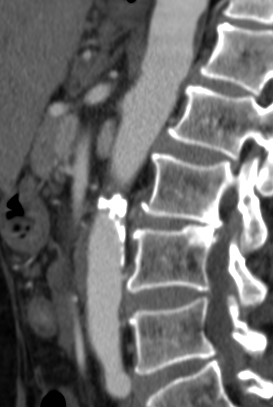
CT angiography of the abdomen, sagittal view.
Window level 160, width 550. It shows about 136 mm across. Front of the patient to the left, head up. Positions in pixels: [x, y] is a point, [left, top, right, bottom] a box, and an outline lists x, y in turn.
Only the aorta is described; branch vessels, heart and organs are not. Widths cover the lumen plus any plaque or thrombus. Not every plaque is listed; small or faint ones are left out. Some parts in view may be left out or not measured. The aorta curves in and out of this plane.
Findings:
Aorta from the descending thoracic part to the abdominal part outline [157, 0, 207, 0, 208, 7, 157, 141, 140, 175, 128, 180, 135, 183, 125, 216, 122, 349, 117, 365, 104, 366, 126, 371, 106, 371, 101, 379, 86, 333, 83, 248, 100, 185, 119, 181, 102, 178, 142, 73]: single lumen, without aneurysm or stenosis, greatest width here about 25 mm. Non-calcified plaque or thrombus: [109, 187]; [110, 175]; [197, 37]. Wall calcification: [121, 208].
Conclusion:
No aneurysm, dissection or stenosis here. Atherosclerosis, with calcified and non-calcified wall material.